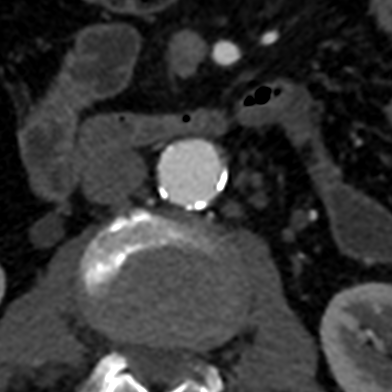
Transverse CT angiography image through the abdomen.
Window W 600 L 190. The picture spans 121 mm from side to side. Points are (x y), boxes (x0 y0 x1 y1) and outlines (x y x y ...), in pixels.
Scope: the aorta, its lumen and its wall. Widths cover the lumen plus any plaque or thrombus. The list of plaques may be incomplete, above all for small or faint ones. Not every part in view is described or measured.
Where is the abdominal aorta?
(155 139 226 209).
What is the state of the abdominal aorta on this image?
Single lumen, without aneurysm or stenosis.
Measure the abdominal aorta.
Measuring 23 by 22 mm.
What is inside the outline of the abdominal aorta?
Lumen: near 290 HU. Calcified plaque: (163 193), on the right posterior side; (199 205), on the posterior side; (221 184), along the left wall.